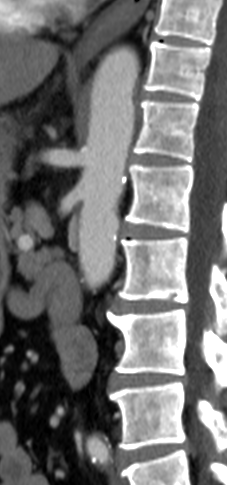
CT angiogram of the abdomen, sagittal view.
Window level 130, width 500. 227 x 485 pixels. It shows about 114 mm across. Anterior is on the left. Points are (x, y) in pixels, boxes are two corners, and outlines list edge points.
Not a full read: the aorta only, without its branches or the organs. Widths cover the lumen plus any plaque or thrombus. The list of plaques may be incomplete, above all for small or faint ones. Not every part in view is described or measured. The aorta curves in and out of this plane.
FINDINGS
Aorta from the diaphragm to the abdominal part (77, 43)-(141, 290): no aneurysm, dissection or stenosis, greatest width here about 23 mm. Non-calcified wall material: (86, 285); outline (117, 43) (133, 43) (133, 51) (119, 50) (110, 54) (102, 66) (98, 67) (102, 53); outline (136, 78) (140, 81) (138, 84) (139, 99) (135, 103) (139, 106) (140, 117) (139, 124) (134, 127) (132, 88). Calcified plaque: (114, 237); (124, 179).
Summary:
No aneurysm, dissection or stenosis here. Atherosclerosis, with calcified and non-calcified wall material.